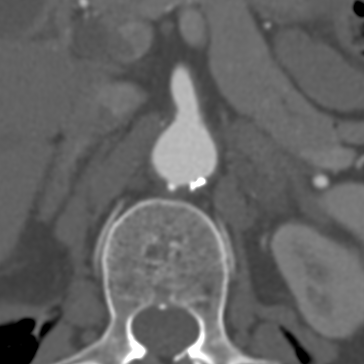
Axial CT angiography image of the abdomen.
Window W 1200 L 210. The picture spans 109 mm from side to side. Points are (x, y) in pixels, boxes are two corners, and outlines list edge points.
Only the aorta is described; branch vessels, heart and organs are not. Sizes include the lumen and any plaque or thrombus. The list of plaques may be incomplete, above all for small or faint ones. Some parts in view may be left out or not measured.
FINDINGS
Abdominal aorta (148, 112)-(217, 189): no aneurysm, dissection or stenosis, measuring 24 by 21 mm. Patent lumen: outline (174, 119) (200, 121) (208, 129) (217, 147) (217, 164) (210, 175) (198, 172) (185, 182) (165, 181) (153, 169) (150, 153), about 470 HU. Calcified plaque: (200, 181), on the posterior side.
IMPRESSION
No aneurysm, dissection or stenosis here. Atherosclerosis, with calcified plaque.